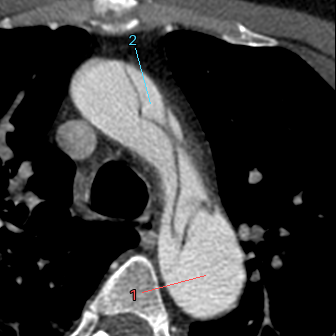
CT angiogram of the upper chest, axial slice.
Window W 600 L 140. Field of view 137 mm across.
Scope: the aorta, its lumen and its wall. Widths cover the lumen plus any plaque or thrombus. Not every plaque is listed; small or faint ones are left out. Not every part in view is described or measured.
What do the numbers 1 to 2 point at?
1. False lumen of the aortic arch.
2. True lumen of the aortic arch.
Dissection of the aortic arch.